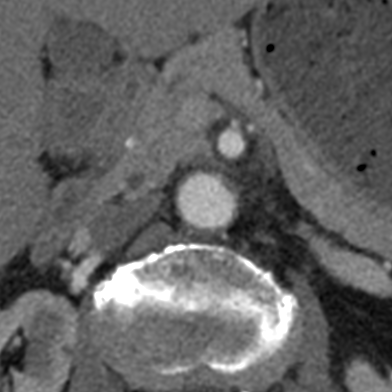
Axial CT angiogram image of the abdomen.
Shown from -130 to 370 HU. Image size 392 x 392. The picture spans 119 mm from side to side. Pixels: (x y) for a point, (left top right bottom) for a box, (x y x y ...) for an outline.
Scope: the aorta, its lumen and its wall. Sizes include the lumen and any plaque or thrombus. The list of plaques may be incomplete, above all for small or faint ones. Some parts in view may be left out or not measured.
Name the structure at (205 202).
Patent lumen of the abdominal aorta.
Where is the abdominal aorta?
(179 176 233 227).
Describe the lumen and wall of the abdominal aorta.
Patent lumen: about 220 HU.
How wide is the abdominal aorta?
18 x 15 mm.
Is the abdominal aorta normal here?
Single lumen, without aneurysm or stenosis.